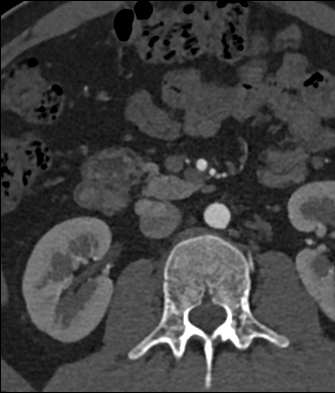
CT angiogram of the abdomen, axial slice.
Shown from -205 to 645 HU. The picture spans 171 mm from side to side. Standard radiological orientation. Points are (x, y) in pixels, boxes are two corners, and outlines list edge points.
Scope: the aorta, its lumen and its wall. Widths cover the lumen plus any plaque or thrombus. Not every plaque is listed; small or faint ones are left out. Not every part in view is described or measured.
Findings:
Abdominal aorta (204, 204)-(228, 227): normal, about 12 mm across. Patent lumen: about 390 HU.
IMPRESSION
Normal aorta here.